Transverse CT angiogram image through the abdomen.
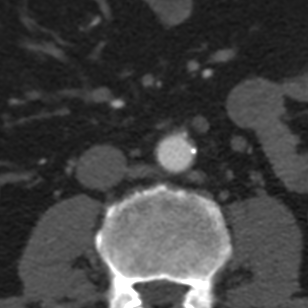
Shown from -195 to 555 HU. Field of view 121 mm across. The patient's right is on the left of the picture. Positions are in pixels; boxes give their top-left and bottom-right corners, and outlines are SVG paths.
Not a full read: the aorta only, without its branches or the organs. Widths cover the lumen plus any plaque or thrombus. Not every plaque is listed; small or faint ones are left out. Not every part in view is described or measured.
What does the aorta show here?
[{"segment": "abdominal aorta", "location": "x1=157 y1=131 x2=195 y2=171", "finding": "single lumen, without aneurysm or stenosis", "size": "diameter about 16 mm", "patent lumen": "outline M177 133L185 136L192 160L187 167L171 171L160 164L157 148L165 138Z", "wall calcification": "(x=193, y=151), along the left wall"}]